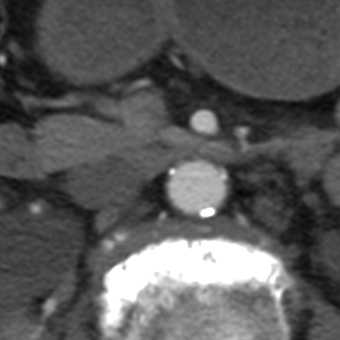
Axial CT angiography image of the abdomen.
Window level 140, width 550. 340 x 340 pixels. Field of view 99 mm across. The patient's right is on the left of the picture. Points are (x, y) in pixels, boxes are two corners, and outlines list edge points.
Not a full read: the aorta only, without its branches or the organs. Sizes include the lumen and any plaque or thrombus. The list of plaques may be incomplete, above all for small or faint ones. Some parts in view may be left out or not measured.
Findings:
Abdominal aorta (165, 158)-(226, 219): not aneurysmal, dissected or narrowed, measuring 18 by 18 mm. Patent lumen: outline (193, 160) (210, 163) (224, 177) (226, 186) (217, 207) (204, 208) (197, 215) (172, 203) (167, 191) (177, 167). Calcified plaque: (172, 171), on the right anterior side; (208, 212), along the left posterior wall.
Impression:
No aneurysm, dissection or stenosis here. Atherosclerosis, with calcified plaque.